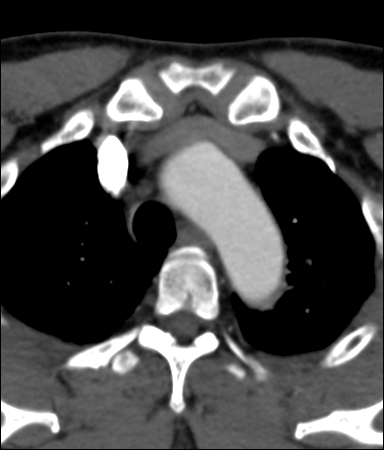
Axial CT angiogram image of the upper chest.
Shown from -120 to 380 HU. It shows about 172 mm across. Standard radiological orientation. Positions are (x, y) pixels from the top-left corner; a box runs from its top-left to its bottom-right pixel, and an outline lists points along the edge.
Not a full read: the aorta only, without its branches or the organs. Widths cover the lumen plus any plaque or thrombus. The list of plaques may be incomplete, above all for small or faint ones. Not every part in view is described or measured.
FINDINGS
Aortic arch outline (201, 143) (214, 146) (233, 164) (275, 228) (281, 261) (278, 281) (266, 294) (246, 296) (234, 284) (218, 244) (204, 227) (173, 200) (164, 185) (167, 166) (186, 149): normal, seen along its length, about 29 mm in width.
Summary:
Normal aorta here.